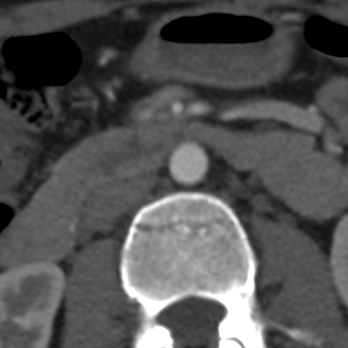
Axial CT angiogram image of the abdomen.
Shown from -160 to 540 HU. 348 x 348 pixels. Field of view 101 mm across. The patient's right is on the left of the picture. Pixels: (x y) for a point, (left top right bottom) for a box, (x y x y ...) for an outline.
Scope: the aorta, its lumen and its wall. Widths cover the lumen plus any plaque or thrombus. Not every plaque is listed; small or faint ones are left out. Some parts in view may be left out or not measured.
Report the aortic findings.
Abdominal aorta (172 144 205 182): normal, measuring 12 by 10 mm. Contrast-filled lumen: near 270 HU.